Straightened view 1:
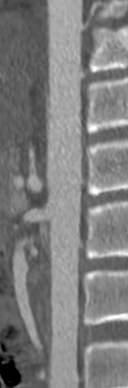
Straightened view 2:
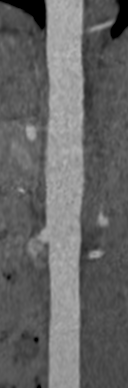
CT angiogram: the aorta straightened along its center line, two perpendicular views.
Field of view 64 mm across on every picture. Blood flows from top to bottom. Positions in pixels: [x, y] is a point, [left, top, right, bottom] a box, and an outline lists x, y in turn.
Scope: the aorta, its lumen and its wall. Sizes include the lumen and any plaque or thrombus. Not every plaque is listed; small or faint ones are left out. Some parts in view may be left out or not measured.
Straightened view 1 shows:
Aorta from the diaphragm to the abdominal part [42, 0, 82, 387]: normal, greatest width here about 16 mm.
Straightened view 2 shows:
Aorta from the diaphragm to the abdominal part [40, 0, 83, 387]: normal, up to about 18 mm wide on this picture.
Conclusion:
Normal aorta here.